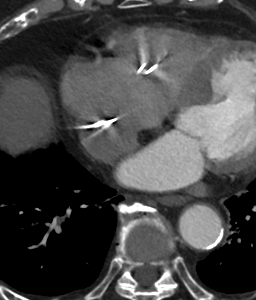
Axial CT angiogram image of the chest.
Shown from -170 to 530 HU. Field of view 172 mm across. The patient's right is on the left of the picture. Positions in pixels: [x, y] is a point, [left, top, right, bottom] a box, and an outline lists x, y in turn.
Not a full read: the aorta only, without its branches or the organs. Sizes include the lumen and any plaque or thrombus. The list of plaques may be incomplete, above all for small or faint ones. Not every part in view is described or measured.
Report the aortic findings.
Descending thoracic aorta [181, 206, 221, 250]: single lumen, without aneurysm or stenosis, about 28 mm across. Wall calcification: [211, 246], on the left posterior side.